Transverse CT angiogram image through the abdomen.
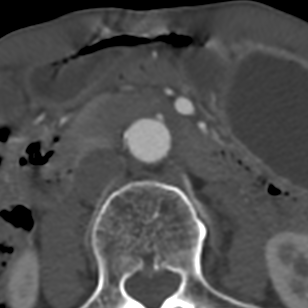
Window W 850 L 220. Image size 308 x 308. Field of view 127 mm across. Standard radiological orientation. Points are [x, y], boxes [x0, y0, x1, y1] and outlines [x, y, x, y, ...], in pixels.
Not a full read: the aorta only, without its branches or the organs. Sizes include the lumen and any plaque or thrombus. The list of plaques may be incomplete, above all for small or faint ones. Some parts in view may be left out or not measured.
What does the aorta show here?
Abdominal aorta [128, 120, 167, 160]: single lumen, without aneurysm or stenosis, 17 x 16 mm.